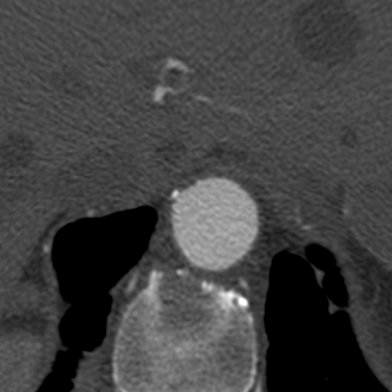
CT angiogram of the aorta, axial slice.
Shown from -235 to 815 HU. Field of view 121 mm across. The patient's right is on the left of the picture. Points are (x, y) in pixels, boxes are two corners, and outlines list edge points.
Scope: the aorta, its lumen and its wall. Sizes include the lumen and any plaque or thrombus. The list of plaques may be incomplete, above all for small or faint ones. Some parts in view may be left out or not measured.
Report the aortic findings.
Aorta outline (207, 178) (235, 182) (256, 205) (258, 220) (258, 231) (249, 248) (233, 264) (219, 270) (192, 264) (175, 253) (163, 235) (163, 218) (172, 196): wider than usual, measuring 30 by 28 mm. Lumen: about 410 HU. Non-calcified wall material: outline (167, 214) (171, 216) (179, 253) (170, 248) (163, 235) (163, 218), on the right side.